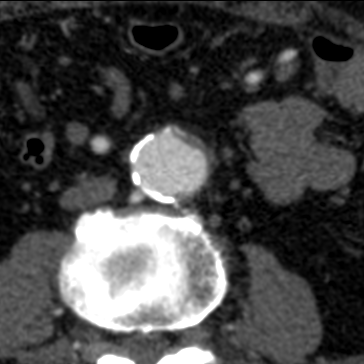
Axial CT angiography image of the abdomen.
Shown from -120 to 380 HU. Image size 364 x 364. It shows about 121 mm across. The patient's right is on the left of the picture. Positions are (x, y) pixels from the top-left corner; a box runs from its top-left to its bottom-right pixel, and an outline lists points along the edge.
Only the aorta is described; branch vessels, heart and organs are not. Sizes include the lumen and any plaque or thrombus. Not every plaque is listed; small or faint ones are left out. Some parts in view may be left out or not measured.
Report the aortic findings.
Abdominal aorta outline (158, 127) (173, 127) (193, 139) (205, 159) (203, 182) (179, 202) (150, 198) (132, 180) (132, 151): single lumen, without aneurysm or stenosis, measuring 25 by 25 mm. Patent lumen: outline (161, 132) (166, 135) (171, 132) (182, 143) (203, 153) (203, 182) (189, 194) (181, 192) (180, 186) (173, 195) (166, 188) (152, 188) (143, 180) (146, 170) (136, 168) (141, 150), about 240 HU. Wall calcification: (134, 154), on the right anterior side; (136, 178), on the right posterior side.